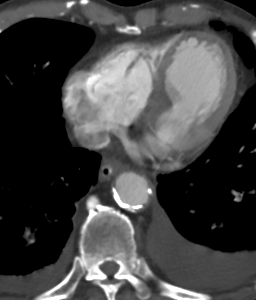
Axial CT angiography image of the chest.
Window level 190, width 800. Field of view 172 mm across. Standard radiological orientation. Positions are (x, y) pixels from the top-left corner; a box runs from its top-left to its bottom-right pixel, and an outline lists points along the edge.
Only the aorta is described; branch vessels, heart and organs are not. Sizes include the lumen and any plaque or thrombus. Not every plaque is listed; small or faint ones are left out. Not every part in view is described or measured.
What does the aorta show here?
[{"segment": "descending aorta", "location": "(112, 172)-(152, 211)", "finding": "no aneurysm, dissection or stenosis", "size": "27 x 26 mm", "lumen": "(130, 187)", "wall calcification": "(117, 199), along the right posterior wall; (149, 190), along the left wall"}]